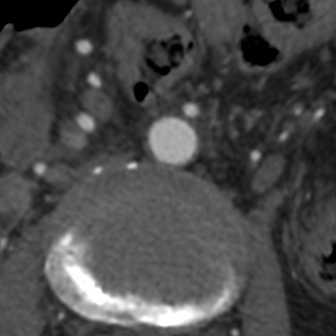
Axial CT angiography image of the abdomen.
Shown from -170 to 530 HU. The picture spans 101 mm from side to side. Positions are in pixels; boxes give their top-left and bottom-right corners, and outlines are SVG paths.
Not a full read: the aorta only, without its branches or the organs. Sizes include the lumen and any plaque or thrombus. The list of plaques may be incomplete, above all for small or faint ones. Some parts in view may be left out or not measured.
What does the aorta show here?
Abdominal aorta x1=150 y1=119 x2=194 y2=162: single lumen, without aneurysm or stenosis, about 14 mm across.